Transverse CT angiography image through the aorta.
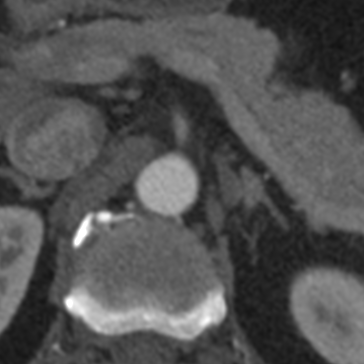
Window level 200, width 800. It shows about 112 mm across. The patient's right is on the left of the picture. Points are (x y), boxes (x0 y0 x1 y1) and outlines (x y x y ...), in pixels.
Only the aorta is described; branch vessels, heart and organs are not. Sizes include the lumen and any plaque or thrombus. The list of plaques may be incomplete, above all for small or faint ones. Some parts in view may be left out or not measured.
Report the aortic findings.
Aorta (138 157 195 215): not aneurysmal, dissected or narrowed, 18 x 17 mm.